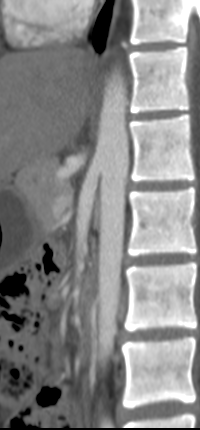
CT angiography of the abdomen, sagittal view.
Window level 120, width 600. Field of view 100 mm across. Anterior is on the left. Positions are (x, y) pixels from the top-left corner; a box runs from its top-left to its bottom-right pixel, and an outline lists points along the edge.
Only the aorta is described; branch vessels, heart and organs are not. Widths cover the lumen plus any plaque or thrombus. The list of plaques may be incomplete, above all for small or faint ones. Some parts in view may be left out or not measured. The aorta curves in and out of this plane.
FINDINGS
Aorta from the diaphragm to the abdominal part outline (110, 82) (121, 82) (124, 90) (124, 129) (127, 136) (128, 158) (127, 174) (124, 180) (123, 230) (114, 329) (110, 349) (106, 356) (101, 356) (99, 253) (101, 251) (102, 180) (99, 176) (94, 176) (90, 167) (97, 151) (103, 103): unremarkable, greatest width here about 17 mm.
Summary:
Normal aorta here.